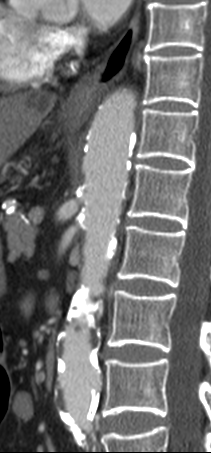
Sagittal CT angiography reformat of the abdominal aorta.
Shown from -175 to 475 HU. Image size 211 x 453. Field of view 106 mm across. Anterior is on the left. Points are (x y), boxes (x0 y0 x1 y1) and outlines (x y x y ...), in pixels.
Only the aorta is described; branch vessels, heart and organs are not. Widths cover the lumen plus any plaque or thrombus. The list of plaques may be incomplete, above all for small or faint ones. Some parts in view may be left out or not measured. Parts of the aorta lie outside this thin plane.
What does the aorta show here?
Aorta from the diaphragm to the abdominal part (70 93 138 234): single lumen, without aneurysm or stenosis, greatest width here about 24 mm. Non-calcified plaque or thrombus: (82 176), near 80 HU. Wall calcification: (79 193); (81 217); (86 149); (123 193); (129 165); (133 137).
Abdominal aorta outline (112 231 117 245 99 295 101 386 95 407 98 419 91 429 95 438 75 438 55 408 57 336 68 322 71 301 82 281 82 235): narrowed lumen (stenosis), up to about 21 mm wide on this picture. Lumen: outline (88 233 110 234 103 290 86 309 91 325 88 358 99 373 100 385 87 391 90 432 67 412 57 379 65 370 60 357 66 329 84 306 86 289 81 283), near 270 HU. Non-calcified plaque or thrombus: (60 404); (61 349); outline (91 329 94 330 96 338 93 348 89 341). Wall calcification: (67 419); (72 313); (91 318); (94 357); (95 403); (113 244).